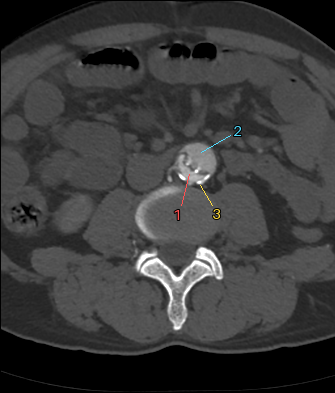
Transverse CT angiography image through the abdomen.
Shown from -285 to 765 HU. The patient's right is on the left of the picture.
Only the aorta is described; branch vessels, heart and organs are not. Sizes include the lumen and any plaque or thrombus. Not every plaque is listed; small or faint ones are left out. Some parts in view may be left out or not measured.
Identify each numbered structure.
1. True lumen of the abdominal aorta.
2. False lumen of the abdominal aorta.
3. Calcified plaque in the abdominal aorta.
Dissection of the abdominal aorta. Aortic wall calcification.